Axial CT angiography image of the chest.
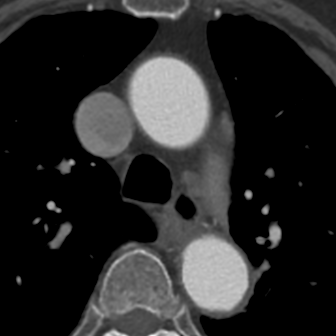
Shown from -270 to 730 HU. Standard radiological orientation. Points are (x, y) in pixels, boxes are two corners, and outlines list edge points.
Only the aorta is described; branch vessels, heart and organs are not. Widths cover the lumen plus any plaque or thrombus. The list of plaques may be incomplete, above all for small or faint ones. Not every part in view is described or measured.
Aorta:
Ascending aorta (130, 59)-(206, 146): not aneurysmal, dissected or narrowed. Contrast-filled lumen: near 470 HU.
Descending thoracic aorta (177, 235)-(251, 313): no dissection or stenosis seen.
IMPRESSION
No dissection or stenosis here.